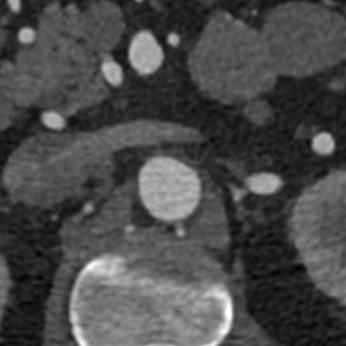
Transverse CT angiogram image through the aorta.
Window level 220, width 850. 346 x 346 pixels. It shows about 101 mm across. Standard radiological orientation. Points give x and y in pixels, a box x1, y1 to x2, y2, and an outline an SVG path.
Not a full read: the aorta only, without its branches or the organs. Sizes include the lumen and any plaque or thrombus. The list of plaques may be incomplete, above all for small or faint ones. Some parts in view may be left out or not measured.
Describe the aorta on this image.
Aorta outline M155 155L184 162L201 181L199 204L180 221L157 219L140 200V167Z: single lumen, without aneurysm or stenosis, about 19 mm across.